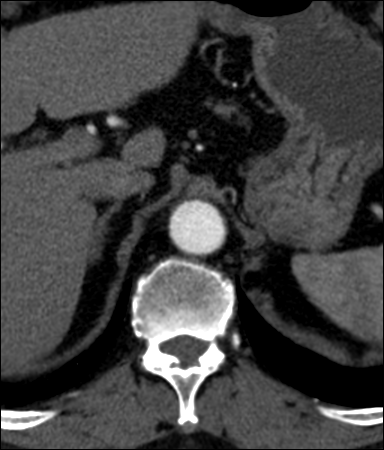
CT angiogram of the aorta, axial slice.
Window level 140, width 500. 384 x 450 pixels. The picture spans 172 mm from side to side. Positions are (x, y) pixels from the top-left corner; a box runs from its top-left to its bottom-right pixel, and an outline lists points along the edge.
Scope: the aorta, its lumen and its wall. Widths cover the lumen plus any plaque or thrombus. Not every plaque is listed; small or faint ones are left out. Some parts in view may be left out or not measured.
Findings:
Aorta (171, 201)-(224, 252): single lumen, without aneurysm or stenosis, diameter about 24 mm.
Impression:
No aneurysm, dissection or stenosis here.